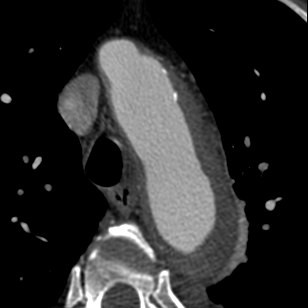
Axial CT angiogram image of the upper chest.
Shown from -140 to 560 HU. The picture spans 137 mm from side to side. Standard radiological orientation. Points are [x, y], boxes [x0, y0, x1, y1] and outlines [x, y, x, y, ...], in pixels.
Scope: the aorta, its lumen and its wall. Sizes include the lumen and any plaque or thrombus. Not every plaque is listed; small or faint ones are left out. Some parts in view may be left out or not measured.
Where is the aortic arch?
Outline [114, 40, 135, 41, 164, 61, 193, 94, 208, 121, 236, 208, 235, 247, 226, 264, 212, 275, 189, 275, 183, 272, 162, 254, 150, 234, 144, 216, 137, 162, 112, 112, 106, 83, 97, 67, 100, 49, 108, 41].
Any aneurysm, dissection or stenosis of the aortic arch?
Dissection.
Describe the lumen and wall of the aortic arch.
True lumen: outline [114, 40, 127, 40, 141, 55, 160, 63, 187, 124, 200, 169, 208, 178, 214, 198, 214, 223, 190, 252, 177, 249, 159, 233, 147, 192, 146, 167, 115, 115, 111, 85, 99, 61, 100, 49], about 300 HU. False lumen: [143, 50]; outline [167, 67, 199, 103, 235, 201, 235, 247, 212, 275, 189, 275, 174, 266, 156, 246, 144, 216, 135, 157, 145, 168, 149, 207, 167, 243, 190, 253, 215, 223, 210, 181, 195, 154]. Wall calcification: [164, 71]; [175, 95].
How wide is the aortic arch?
Cut lengthwise, about 40 mm wide.